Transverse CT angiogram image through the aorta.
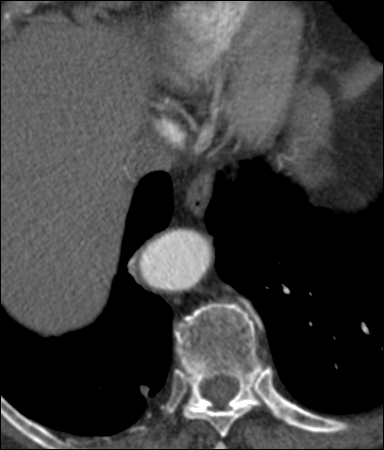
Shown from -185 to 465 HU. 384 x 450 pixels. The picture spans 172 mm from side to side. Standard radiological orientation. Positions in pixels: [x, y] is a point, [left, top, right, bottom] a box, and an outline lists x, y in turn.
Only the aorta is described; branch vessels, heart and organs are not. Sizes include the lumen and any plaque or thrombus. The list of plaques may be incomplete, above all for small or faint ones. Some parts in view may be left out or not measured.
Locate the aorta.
[137, 231, 207, 288].
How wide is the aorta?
About 25 mm wide, cut at a slant.
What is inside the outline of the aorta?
Patent lumen: near 300 HU.
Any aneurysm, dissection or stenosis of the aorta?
Not aneurysmal, dissected or narrowed.